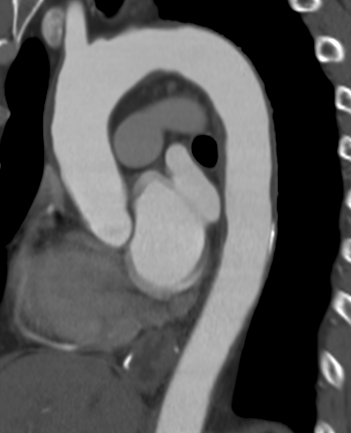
CT angiogram, oblique sagittal view along the aortic arch.
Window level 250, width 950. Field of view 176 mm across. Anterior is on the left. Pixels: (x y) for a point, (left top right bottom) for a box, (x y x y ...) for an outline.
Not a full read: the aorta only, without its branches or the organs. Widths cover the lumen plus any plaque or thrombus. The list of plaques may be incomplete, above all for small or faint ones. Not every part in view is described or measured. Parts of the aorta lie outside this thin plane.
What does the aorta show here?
Aorta from the ascending part to the diaphragm outline (185 26 233 46 261 90 270 158 269 260 215 374 200 432 156 432 222 262 227 129 194 80 177 70 150 70 120 96 106 122 130 225 88 225 61 176 51 126 65 46 113 39 130 29): single lumen, without aneurysm or stenosis, up to about 33 mm wide on this picture.